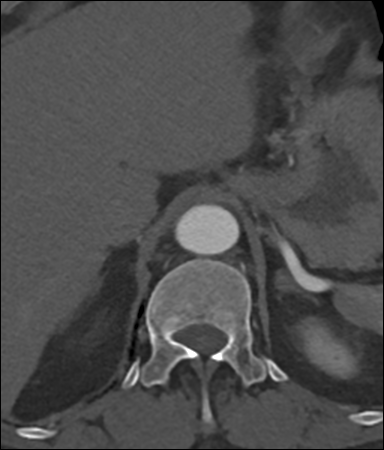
Transverse CT angiogram image through the aorta.
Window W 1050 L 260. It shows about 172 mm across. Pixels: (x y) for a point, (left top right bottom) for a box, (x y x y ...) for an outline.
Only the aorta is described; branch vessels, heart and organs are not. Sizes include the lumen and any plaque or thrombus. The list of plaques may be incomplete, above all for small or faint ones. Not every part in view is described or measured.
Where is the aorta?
(177 206 237 252).
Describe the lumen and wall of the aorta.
Contrast-filled lumen: near 410 HU.
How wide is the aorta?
Short axis about 21 mm (oblique cut).
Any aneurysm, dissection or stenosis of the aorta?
Single lumen, without aneurysm or stenosis.